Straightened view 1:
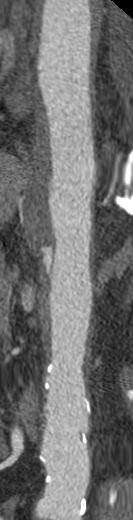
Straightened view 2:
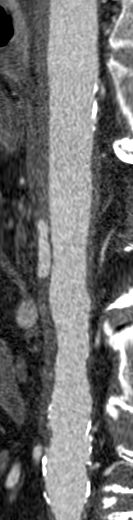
CT angiogram: the aorta straightened along its center line, two perpendicular views.
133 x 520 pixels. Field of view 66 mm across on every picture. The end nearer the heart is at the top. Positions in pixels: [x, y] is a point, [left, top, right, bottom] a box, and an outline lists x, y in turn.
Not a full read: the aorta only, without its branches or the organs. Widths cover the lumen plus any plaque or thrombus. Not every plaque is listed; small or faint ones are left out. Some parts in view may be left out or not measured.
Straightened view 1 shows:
Aorta from the descending thoracic part to the abdominal part [30, 0, 101, 426]: dissected, with a true and a false lumen, up to about 32 mm wide on this picture. True lumen: outline [46, 0, 88, 0, 87, 94, 94, 163, 87, 260, 90, 310, 80, 367, 86, 408, 48, 417, 45, 404, 49, 377, 53, 372, 49, 295, 53, 264, 60, 248, 56, 243, 48, 202, 53, 189, 50, 183, 53, 178, 51, 128, 38, 80]. False lumen: outline [37, 0, 45, 1, 42, 10, 39, 55, 38, 60, 35, 61, 30, 45, 37, 13]; outline [38, 89, 50, 128, 52, 178, 47, 202, 58, 247, 48, 295, 52, 351, 48, 365, 39, 316, 40, 204, 33, 152, 38, 134]; outline [89, 0, 100, 0, 101, 5, 99, 14, 101, 22, 92, 59, 94, 71, 92, 77, 94, 99, 92, 102, 89, 100, 88, 77, 91, 41]. Calcified plaque: [49, 368]; [88, 408].
Abdominal aorta [32, 409, 91, 519]: not aneurysmal, dissected or narrowed, greatest width here about 24 mm. Non-calcified plaque or thrombus: [44, 472]. Calcified plaque: [42, 458]; [48, 479]; [83, 504]; [84, 440].
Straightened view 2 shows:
Aorta from the descending thoracic part to the abdominal part [35, 0, 100, 430]: dissection, up to about 31 mm wide on this picture. True lumen: [72, 54]. False lumen: [42, 158]; [95, 169]. Calcified plaque: [50, 408]; [89, 426]; [94, 110].
Abdominal aorta [38, 411, 91, 519]: not aneurysmal, dissected or narrowed, up to about 24 mm wide on this picture. Non-calcified plaque or thrombus: [45, 433]; [51, 515]. Calcified plaque: [44, 460]; [87, 431]; [87, 489].
Summary:
Dissection of the descending thoracic aorta and abdominal aorta. Calcified plaque and non-calcified plaque or thrombus.